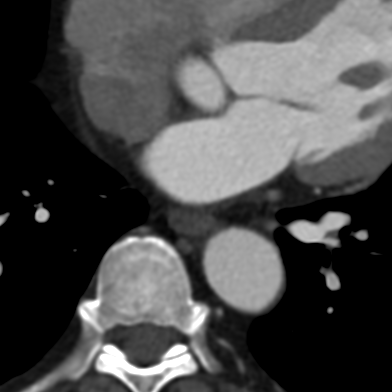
CT angiogram of the chest, axial slice.
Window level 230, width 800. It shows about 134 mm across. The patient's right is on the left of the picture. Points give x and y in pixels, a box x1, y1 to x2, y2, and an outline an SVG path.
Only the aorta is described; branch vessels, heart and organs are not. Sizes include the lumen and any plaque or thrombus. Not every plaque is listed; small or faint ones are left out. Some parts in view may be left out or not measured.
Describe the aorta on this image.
Descending aorta outline M225 230L253 232L277 252L281 281L275 295L258 310L233 306L207 278L205 250L209 242Z: unremarkable, measuring 29 by 25 mm. Lumen: near 340 HU.